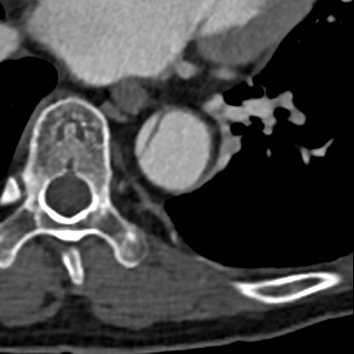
Axial CT angiography image of the chest.
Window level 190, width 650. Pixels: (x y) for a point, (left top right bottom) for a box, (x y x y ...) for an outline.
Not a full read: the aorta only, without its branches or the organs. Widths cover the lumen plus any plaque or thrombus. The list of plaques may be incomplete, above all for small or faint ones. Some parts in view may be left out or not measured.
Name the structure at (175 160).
False lumen of the descending thoracic aorta.
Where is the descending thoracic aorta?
(136 107 211 193).
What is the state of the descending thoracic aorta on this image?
Dissection, with two lumens.
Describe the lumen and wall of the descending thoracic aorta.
True lumen: outline (154 115 158 119 146 147 144 165 140 167 136 137 145 121), on the right side, near 300 HU. False lumen: (175 160), near 290 HU.